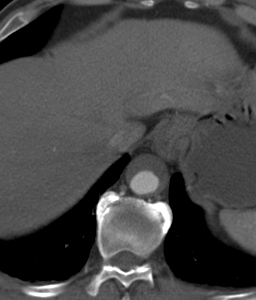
Axial CT angiography image of the aorta.
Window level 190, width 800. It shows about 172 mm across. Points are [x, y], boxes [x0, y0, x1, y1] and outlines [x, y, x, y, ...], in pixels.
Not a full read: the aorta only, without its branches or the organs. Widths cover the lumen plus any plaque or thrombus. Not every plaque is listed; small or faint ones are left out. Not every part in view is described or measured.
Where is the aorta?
[126, 154, 168, 195].
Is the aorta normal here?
Non-enhancing wall thickening beside a narrowed lumen.
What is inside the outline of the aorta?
Patent lumen: outline [141, 172, 151, 172, 157, 178, 157, 185, 153, 191, 138, 193, 131, 187, 131, 181], on the posterior side, taking 35% of the vessel's area, near 280 HU. Wall thickening: [149, 163], around most of the circumference.
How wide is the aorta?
About 29 mm across.